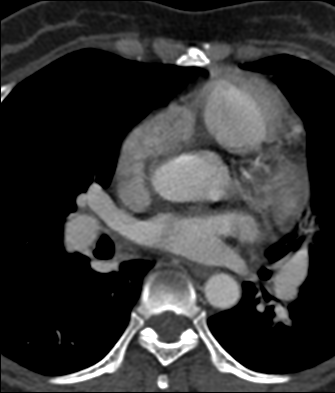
CT angiography of the chest, axial slice.
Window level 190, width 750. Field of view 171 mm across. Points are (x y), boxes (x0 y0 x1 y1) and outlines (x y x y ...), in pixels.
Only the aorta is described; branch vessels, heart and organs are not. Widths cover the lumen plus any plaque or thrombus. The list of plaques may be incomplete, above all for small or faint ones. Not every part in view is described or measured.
Aorta:
Descending aorta (207 275 237 306): normal, diameter about 16 mm.
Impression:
Normal aorta here.